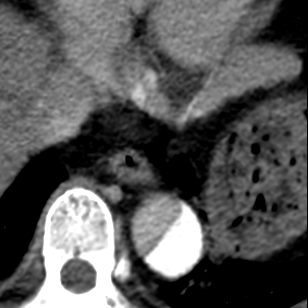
Transverse CT angiography image through the chest.
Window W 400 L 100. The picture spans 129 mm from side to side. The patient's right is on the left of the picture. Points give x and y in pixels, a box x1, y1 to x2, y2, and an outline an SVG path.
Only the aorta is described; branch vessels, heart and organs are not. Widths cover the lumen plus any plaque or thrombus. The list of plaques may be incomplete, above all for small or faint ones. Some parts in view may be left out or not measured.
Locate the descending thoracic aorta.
x1=131 y1=195 x2=201 y2=277.
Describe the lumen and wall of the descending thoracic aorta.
True lumen: outline M163 197L174 208L175 214L169 220L162 221L171 226L165 233L163 231L148 239L146 244L137 247L134 239L140 233L134 232V227L140 211L154 205Z, on the right anterior side. False lumen: outline M184 203L200 224L201 252L188 271L167 277L155 271L145 261V256L175 223Z, along the left posterior wall, near 340 HU.
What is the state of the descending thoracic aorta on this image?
Dissected, with a true and a false lumen.
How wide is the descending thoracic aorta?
Measuring 35 by 30 mm.